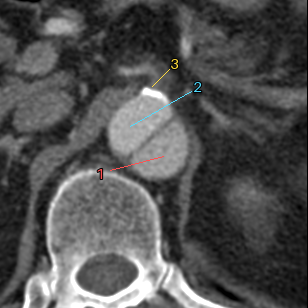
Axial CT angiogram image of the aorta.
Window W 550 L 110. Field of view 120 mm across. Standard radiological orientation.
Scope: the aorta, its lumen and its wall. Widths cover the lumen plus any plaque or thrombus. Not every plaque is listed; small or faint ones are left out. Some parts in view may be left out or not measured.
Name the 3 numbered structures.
1. False lumen of the aorta.
2. True lumen of the aorta.
3. Calcified plaque in the aorta.
Dissection of the aorta. Aortic wall calcification.